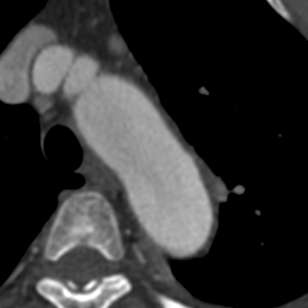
Axial CT angiography image of the upper chest.
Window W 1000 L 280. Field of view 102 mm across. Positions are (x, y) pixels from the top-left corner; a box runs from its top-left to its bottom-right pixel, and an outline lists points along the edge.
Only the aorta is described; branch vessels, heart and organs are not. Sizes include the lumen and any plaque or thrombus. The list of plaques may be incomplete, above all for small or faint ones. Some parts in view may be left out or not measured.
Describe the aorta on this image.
Aortic arch outline (73, 57) (89, 57) (103, 75) (115, 75) (137, 87) (192, 158) (213, 211) (208, 236) (192, 254) (172, 254) (149, 237) (131, 207) (123, 181) (82, 136) (74, 118) (74, 100) (64, 92) (64, 70): not aneurysmal, dissected or narrowed, seen along its length, about 25 mm in width.